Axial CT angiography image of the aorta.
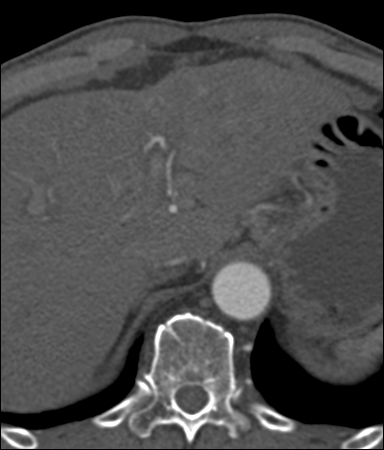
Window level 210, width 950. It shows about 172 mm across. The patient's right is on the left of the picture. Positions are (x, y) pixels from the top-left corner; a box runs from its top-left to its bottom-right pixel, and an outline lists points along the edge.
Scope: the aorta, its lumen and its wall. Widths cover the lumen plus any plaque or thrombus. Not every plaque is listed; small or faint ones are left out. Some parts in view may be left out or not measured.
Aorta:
Aorta (213, 263)-(269, 317): no aneurysm, dissection or stenosis, diameter about 25 mm. Patent lumen: near 350 HU.
Impression:
No aneurysm, dissection or stenosis here.